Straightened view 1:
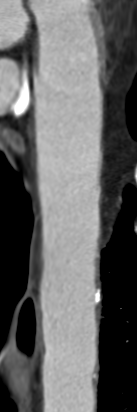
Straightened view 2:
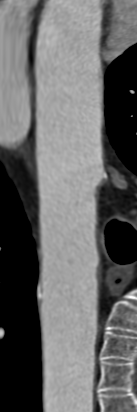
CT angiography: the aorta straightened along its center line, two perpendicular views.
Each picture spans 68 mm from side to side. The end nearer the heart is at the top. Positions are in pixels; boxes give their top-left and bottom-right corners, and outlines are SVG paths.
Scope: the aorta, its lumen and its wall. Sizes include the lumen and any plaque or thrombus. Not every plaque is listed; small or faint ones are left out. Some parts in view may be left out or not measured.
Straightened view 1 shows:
Aorta from the ascending part to the descending thoracic part: x1=28 y1=0 x2=103 y2=411
- finding: no aneurysm, dissection or stenosis
- size: up to about 34 mm wide on this picture
- calcified plaque: (x=97, y=296)
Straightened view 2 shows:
Aorta from the ascending part to the descending thoracic part: x1=34 y1=0 x2=107 y2=411
- finding: no aneurysm, dissection or stenosis
- size: greatest width here about 34 mm
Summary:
No aneurysm, dissection or stenosis here. Atherosclerosis, with aortic wall calcification.